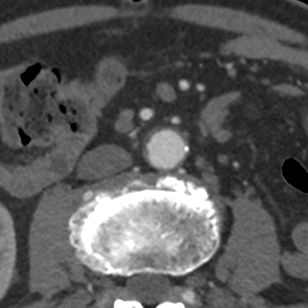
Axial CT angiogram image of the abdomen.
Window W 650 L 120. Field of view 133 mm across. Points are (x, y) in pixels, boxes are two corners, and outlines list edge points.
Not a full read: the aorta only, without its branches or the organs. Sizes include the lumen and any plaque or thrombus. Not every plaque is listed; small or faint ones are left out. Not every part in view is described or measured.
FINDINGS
Abdominal aorta outline (160, 132) (175, 133) (186, 146) (186, 152) (173, 166) (157, 166) (149, 158) (149, 143) (153, 136): single lumen, without aneurysm or stenosis, 16 x 15 mm. Patent lumen: near 250 HU. Calcified plaque: (186, 148), along the left wall.
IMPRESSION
No aneurysm, dissection or stenosis here. Atherosclerosis, with calcified plaque.